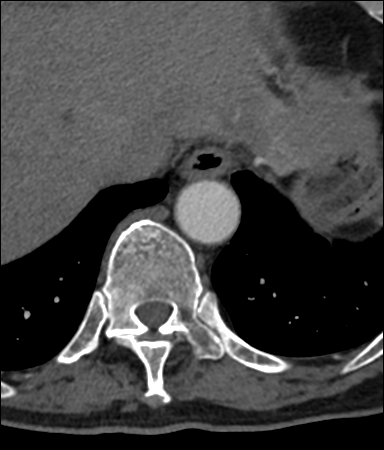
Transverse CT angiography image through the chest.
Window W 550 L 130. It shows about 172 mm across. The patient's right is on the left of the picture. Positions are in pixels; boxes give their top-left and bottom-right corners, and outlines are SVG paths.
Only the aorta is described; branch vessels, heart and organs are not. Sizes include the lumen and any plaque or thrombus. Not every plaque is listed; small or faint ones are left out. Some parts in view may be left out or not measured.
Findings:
Descending thoracic aorta x1=177 y1=182 x2=237 y2=242: single lumen, without aneurysm or stenosis, 28 x 27 mm.
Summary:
No aneurysm, dissection or stenosis here.